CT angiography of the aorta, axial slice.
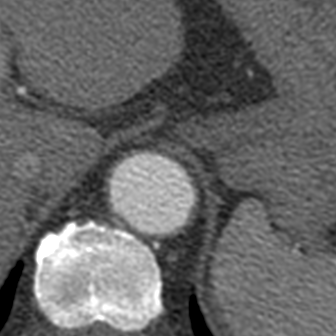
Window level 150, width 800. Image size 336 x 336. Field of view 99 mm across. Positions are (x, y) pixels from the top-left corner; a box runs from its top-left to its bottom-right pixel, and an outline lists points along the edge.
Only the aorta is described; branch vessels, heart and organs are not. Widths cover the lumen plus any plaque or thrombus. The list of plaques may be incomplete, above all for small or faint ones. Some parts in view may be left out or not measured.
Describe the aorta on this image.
Aorta outline (138, 152) (168, 155) (191, 178) (191, 209) (186, 219) (168, 233) (131, 233) (119, 226) (108, 210) (106, 184) (112, 169): no aneurysm, dissection or stenosis, measuring 26 by 25 mm. Contrast-filled lumen: about 310 HU. Non-calcified plaque or thrombus: (120, 219), on the right posterior side, about 90 HU.